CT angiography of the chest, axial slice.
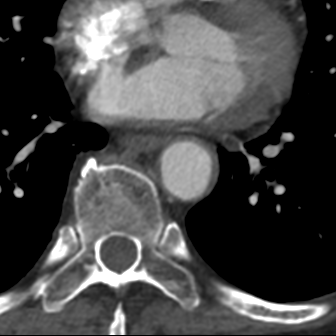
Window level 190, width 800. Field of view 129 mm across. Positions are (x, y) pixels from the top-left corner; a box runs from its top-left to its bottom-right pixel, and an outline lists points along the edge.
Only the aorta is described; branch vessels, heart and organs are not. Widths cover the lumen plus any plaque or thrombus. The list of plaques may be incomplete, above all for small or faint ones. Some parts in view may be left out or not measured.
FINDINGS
Descending thoracic aorta outline (176, 137) (197, 138) (210, 148) (215, 158) (215, 175) (210, 185) (190, 199) (166, 192) (155, 176) (155, 158) (160, 147): no aneurysm, dissection or stenosis, 24 x 23 mm. Contrast-filled lumen: (186, 169), near 320 HU. Non-calcified plaque or thrombus: (158, 167), on the right side, about 60 HU.
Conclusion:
No aneurysm, dissection or stenosis here. Atherosclerosis, with non-calcified plaque or thrombus.